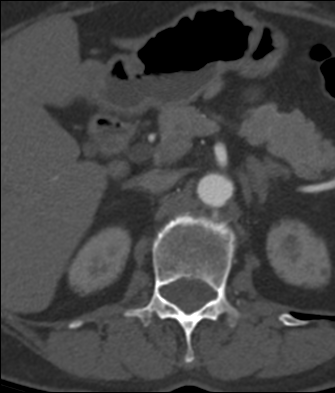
Axial CT angiography image of the aorta.
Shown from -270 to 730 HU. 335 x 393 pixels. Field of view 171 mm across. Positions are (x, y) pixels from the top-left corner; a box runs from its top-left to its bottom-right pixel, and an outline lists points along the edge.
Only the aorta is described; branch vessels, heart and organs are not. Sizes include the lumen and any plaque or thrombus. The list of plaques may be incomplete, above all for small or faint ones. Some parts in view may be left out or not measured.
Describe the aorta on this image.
Aorta (198, 173)-(232, 207): single lumen, without aneurysm or stenosis, diameter about 18 mm.